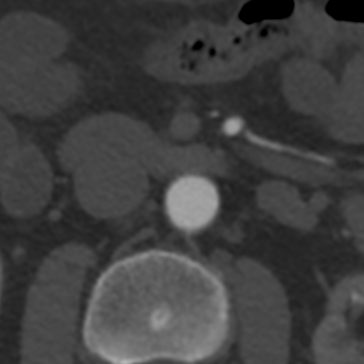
Transverse CT angiogram image through the abdomen.
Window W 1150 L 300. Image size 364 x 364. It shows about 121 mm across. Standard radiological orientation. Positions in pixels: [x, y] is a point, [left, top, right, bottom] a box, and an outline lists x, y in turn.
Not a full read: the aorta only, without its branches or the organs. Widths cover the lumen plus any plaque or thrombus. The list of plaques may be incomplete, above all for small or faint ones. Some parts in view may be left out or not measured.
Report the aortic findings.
Abdominal aorta: [167, 175, 218, 231]
- finding: single lumen, without aneurysm or stenosis
- size: 19 x 17 mm
- lumen: near 450 HU